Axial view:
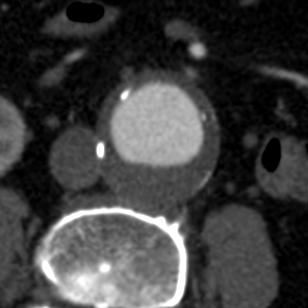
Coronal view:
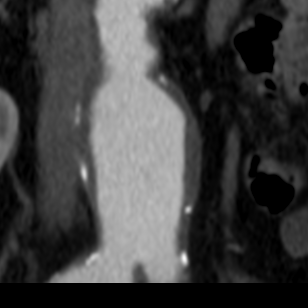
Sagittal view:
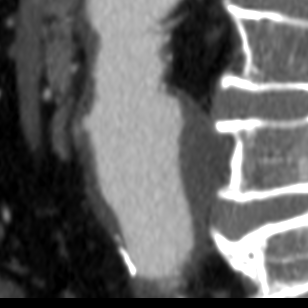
CT angiogram close-ups of the aorta: axial, coronal and sagittal.
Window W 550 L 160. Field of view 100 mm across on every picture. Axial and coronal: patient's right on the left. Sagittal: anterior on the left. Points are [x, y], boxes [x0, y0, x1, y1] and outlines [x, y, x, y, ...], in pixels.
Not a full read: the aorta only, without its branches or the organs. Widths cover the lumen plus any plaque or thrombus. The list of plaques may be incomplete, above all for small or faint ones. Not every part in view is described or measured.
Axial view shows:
Abdominal aorta outline [142, 78, 178, 80, 196, 90, 209, 105, 217, 123, 217, 153, 209, 178, 199, 190, 188, 190, 171, 199, 142, 199, 117, 186, 94, 157, 96, 124, 104, 105, 117, 90]: aneurysmal, about 40 mm across. Contrast-filled lumen: outline [154, 84, 178, 88, 197, 112, 201, 142, 184, 161, 153, 164, 130, 160, 117, 147, 113, 134, 117, 109, 127, 96], about 260 HU. Non-calcified plaque or thrombus: [139, 85], on the anterior side; outline [108, 101, 116, 107, 112, 134, 118, 151, 131, 162, 153, 165, 171, 165, 192, 156, 202, 142, 202, 132, 208, 128, 207, 113, 212, 112, 217, 123, 217, 153, 203, 179, 171, 199, 142, 199, 117, 186, 102, 167, 106, 161, 106, 138, 96, 138, 98, 117], along the posterior wall; outline [159, 78, 172, 78, 196, 90, 204, 98, 201, 110, 197, 111, 178, 87, 158, 83], on the left anterior side. Wall calcification: [100, 150], on the right side; [124, 95], along the right anterior wall.
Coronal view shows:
Abdominal aorta outline [95, 0, 168, 0, 147, 25, 161, 44, 153, 63, 188, 105, 201, 150, 188, 231, 180, 238, 182, 259, 90, 258, 100, 220, 77, 168, 73, 125, 79, 121, 71, 109, 82, 97, 75, 94, 92, 85, 88, 68, 96, 66, 90, 64, 96, 53, 88, 31]: aneurysmal, greatest width here about 39 mm. Contrast-filled lumen: [139, 157]. Non-calcified plaque or thrombus: [86, 119]; [191, 159].
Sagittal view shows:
Abdominal aorta outline [80, 0, 176, 0, 162, 40, 171, 59, 164, 82, 196, 105, 223, 158, 201, 216, 203, 254, 187, 271, 136, 274, 94, 212, 79, 140, 86, 122, 77, 118, 96, 44, 77, 19]: aneurysmal dilatation, up to about 40 mm wide on this picture. Contrast-filled lumen: [135, 142]. Non-calcified plaque or thrombus: [108, 215]; [197, 159]. Wall calcification: [132, 269].
Impression:
Aneurysm of the abdominal aorta. Calcified and non-calcified wall material.